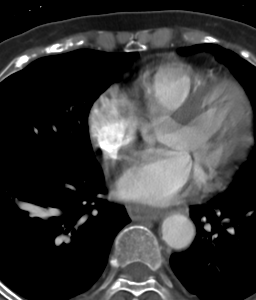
Transverse CT angiography image through the chest.
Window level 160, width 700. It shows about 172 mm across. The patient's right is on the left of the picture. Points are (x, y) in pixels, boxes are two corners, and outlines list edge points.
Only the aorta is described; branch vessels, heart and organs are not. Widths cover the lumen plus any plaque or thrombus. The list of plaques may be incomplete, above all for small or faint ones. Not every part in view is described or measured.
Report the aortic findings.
Descending thoracic aorta outline (173, 214) (183, 215) (190, 222) (192, 227) (190, 240) (181, 247) (173, 247) (162, 242) (158, 235) (159, 224): single lumen, without aneurysm or stenosis, measuring 24 by 22 mm. Non-calcified plaque or thrombus: (160, 234), on the right side, about 70 HU.